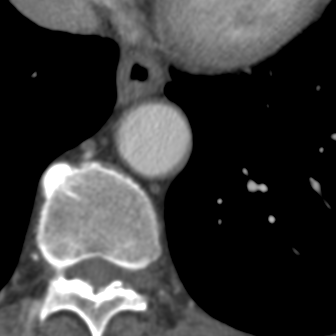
CT angiogram of the chest, axial slice.
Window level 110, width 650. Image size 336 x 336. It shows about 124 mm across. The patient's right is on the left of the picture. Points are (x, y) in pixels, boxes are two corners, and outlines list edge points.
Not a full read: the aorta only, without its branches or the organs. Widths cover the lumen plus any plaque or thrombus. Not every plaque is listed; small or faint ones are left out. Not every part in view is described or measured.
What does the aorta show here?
Descending aorta (115, 104)-(188, 177): single lumen, without aneurysm or stenosis, measuring 28 by 27 mm.